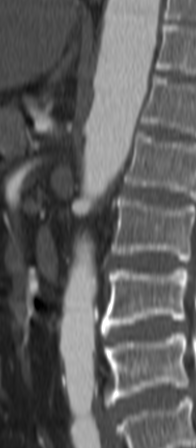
Sagittal CT angiogram reformat of the abdominal aorta.
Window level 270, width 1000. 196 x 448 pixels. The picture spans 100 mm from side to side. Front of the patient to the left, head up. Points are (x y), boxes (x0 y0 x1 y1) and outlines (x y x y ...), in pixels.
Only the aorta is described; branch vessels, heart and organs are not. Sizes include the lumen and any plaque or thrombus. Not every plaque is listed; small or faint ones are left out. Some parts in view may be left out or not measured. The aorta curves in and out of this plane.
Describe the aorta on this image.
Aorta from the descending thoracic part to the abdominal part outline (109 0 159 0 155 45 148 69 146 91 136 116 127 154 115 176 107 183 105 190 92 199 88 210 77 210 77 206 74 204 84 197 85 125 94 102 94 77 97 72 105 12): single lumen, without aneurysm or stenosis, up to about 27 mm wide on this picture.
Abdominal aorta (57 243 98 416): not aneurysmal, dissected or narrowed, up to about 18 mm wide on this picture. Non-calcified plaque or thrombus: (62 369), near 60 HU.